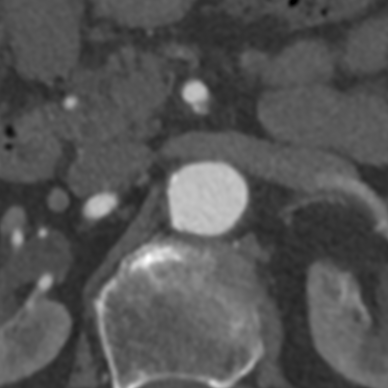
Transverse CT angiogram image through the abdomen.
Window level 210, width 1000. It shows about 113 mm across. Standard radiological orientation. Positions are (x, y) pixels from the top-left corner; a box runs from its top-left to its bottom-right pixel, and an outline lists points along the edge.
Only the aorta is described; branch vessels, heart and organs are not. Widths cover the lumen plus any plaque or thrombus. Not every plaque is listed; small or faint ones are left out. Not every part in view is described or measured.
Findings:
Abdominal aorta (168, 160)-(248, 235): no aneurysm, dissection or stenosis, measuring 24 by 22 mm. Patent lumen: near 450 HU.
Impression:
No aneurysm, dissection or stenosis here.